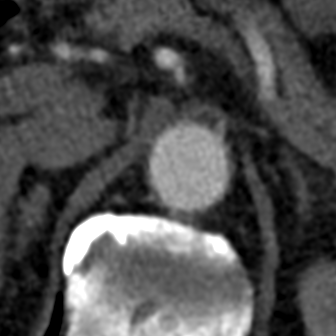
Transverse CT angiography image through the aorta.
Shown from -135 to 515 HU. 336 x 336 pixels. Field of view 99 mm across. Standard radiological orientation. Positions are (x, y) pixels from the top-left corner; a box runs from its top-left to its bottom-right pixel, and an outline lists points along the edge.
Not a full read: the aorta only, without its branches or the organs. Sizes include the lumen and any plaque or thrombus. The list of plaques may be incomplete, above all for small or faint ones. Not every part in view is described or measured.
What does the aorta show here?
Aorta (149, 126)-(225, 209): no aneurysm, dissection or stenosis, about 24 mm across. Contrast-filled lumen: about 270 HU.